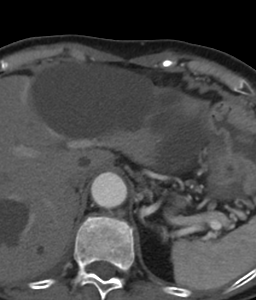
Axial CT angiogram image of the aorta.
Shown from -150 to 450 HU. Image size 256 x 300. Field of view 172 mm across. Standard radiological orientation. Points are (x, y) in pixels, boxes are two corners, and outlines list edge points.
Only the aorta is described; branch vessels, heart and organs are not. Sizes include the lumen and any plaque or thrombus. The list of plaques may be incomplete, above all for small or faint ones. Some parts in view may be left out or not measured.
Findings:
Aorta (91, 172)-(126, 207): single lumen, without aneurysm or stenosis, about 24 mm across. Patent lumen: about 250 HU.
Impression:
No aneurysm, dissection or stenosis here.